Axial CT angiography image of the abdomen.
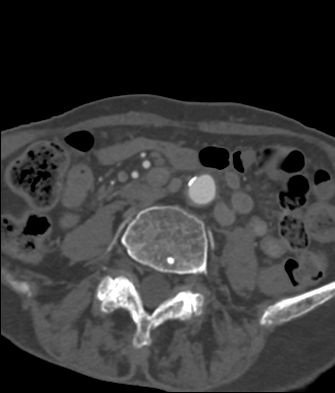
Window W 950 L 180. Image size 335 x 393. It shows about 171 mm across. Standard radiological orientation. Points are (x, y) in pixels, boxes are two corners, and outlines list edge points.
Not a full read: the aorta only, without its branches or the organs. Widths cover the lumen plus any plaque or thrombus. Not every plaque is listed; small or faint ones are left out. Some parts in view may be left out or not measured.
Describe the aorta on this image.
[{"segment": "abdominal aorta", "location": "(187, 176)-(214, 202)", "finding": "single lumen, without aneurysm or stenosis", "size": "about 14 mm across", "wall calcification": "(191, 181), along the right anterior wall"}]